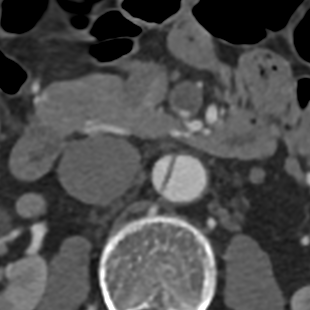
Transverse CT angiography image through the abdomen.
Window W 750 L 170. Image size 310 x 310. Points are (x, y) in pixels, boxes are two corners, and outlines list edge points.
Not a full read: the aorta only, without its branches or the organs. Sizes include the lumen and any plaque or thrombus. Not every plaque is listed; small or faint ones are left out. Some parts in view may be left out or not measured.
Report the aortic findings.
Abdominal aorta (152, 153)-(207, 203): dissection, with two lumens. True lumen: outline (169, 154) (174, 159) (165, 177) (168, 186) (161, 195) (152, 183) (152, 168) (160, 158), along the right wall, about 310 HU. False lumen: (188, 180), on the left side, about 300 HU.